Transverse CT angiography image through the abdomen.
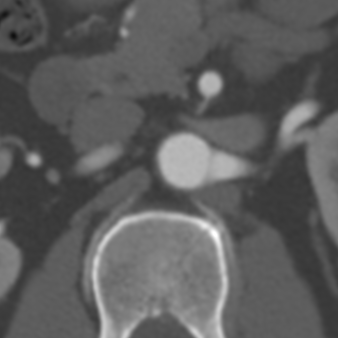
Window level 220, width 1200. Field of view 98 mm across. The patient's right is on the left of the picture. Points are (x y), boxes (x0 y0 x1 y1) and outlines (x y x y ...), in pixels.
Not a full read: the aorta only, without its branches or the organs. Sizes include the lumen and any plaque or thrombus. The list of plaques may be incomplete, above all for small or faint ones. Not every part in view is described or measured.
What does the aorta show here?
Abdominal aorta: (158 133 212 189)
- finding: single lumen, without aneurysm or stenosis
- size: diameter about 17 mm
- patent lumen: near 470 HU